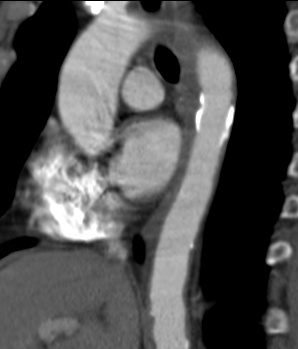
CT angiography, oblique sagittal view along the aortic arch.
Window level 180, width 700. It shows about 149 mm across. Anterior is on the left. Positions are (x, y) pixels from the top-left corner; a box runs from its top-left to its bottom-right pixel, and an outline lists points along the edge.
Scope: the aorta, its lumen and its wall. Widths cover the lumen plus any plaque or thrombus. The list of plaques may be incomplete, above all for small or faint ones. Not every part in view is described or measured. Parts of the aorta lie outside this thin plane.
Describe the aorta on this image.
Aorta from the ascending part to the arch outline (100, 10) (123, 10) (127, 15) (143, 20) (147, 34) (127, 58) (116, 85) (115, 108) (107, 113) (112, 121) (107, 138) (112, 141) (91, 154) (78, 144) (64, 123) (59, 98) (67, 59) (78, 40) (94, 24): single lumen, without aneurysm or stenosis, greatest width here about 28 mm.
Aorta from the descending thoracic part to the diaphragm outline (210, 48) (230, 63) (233, 118) (193, 245) (187, 250) (189, 283) (183, 324) (190, 325) (190, 346) (158, 348) (150, 346) (149, 328) (155, 317) (147, 304) (146, 285) (148, 276) (154, 274) (167, 215) (189, 167) (191, 120) (201, 83) (185, 53): not aneurysmal, dissected or narrowed, greatest width here about 20 mm. Non-calcified plaque or thrombus: (185, 295); (187, 331); (192, 56). Wall calcification: (198, 115); (229, 120).